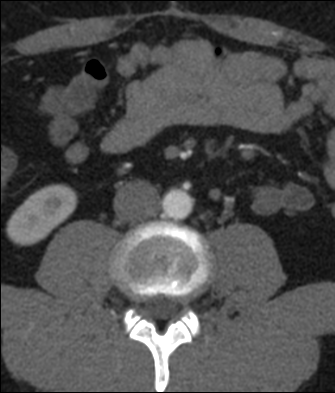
CT angiogram of the abdomen, axial slice.
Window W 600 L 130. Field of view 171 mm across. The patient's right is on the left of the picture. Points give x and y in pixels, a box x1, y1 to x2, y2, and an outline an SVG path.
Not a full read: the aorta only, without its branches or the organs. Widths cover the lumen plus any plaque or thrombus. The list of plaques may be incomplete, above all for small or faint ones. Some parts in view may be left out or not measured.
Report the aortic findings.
Abdominal aorta x1=164 y1=191 x2=190 y2=218: unremarkable, measuring 14 by 14 mm.